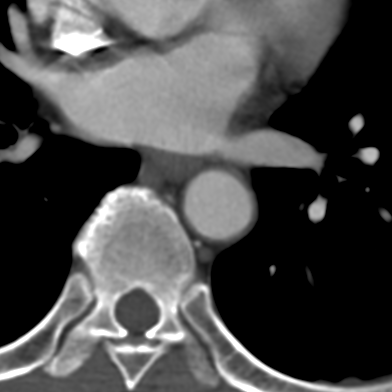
Transverse CT angiography image through the chest.
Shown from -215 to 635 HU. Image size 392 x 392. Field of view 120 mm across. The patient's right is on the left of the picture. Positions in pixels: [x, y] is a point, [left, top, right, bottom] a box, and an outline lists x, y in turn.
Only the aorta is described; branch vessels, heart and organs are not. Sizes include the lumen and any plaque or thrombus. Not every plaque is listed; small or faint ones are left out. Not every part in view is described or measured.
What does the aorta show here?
Descending thoracic aorta outline [204, 171, 224, 171, 248, 193, 250, 218, 237, 234, 226, 238, 206, 236, 186, 216, 186, 191]: no aneurysm, dissection or stenosis, about 20 mm across.